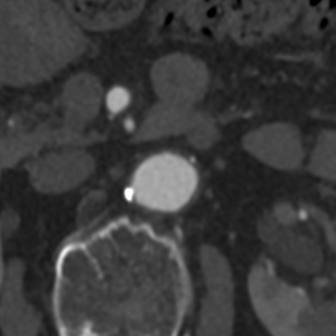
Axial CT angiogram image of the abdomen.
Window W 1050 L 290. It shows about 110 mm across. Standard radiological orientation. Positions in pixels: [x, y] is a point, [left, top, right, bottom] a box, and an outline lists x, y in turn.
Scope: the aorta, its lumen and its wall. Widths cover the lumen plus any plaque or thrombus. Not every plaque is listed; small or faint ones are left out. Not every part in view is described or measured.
Aorta:
Abdominal aorta [122, 153, 197, 211]: not aneurysmal, dissected or narrowed, short axis about 18 mm (oblique cut). Patent lumen: about 440 HU. Wall calcification: [128, 193], on the right side.
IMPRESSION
No aneurysm, dissection or stenosis here. Atherosclerosis, with aortic wall calcification.